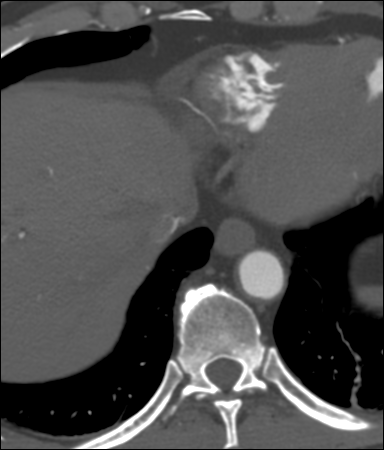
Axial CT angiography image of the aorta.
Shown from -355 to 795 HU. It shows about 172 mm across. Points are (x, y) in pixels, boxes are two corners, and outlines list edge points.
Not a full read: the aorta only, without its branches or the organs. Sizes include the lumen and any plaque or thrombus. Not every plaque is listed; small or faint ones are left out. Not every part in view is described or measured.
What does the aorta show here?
Aorta: (234, 252)-(282, 300)
- finding: not aneurysmal, dissected or narrowed
- size: 22 x 21 mm